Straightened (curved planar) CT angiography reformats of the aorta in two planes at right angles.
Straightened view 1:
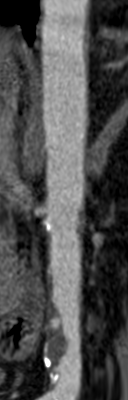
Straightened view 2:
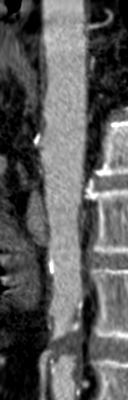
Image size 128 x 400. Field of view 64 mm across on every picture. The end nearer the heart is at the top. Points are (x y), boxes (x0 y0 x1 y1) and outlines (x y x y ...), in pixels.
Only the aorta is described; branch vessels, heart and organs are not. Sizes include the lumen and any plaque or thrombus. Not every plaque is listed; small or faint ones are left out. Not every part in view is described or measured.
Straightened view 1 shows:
Aorta from the descending thoracic part to the abdominal part (38 0 88 292): not aneurysmal, dissected or narrowed, up to about 22 mm wide on this picture.
Abdominal aorta (40 288 85 399): stenosis, greatest width here about 16 mm. Contrast-filled lumen: outline (72 289 79 292 78 392 75 399 61 399 59 392 51 394 49 399 40 399 55 388 59 363 68 347 62 324 59 323 57 328 51 325 51 321 60 316 52 300 53 293), near 230 HU. Non-calcified plaque or thrombus: outline (51 302 59 316 54 316 50 320 50 326 54 329 61 328 67 345 65 353 55 365 52 364 47 350 47 337 50 330 46 324 47 309).
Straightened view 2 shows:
Aorta from the descending thoracic part to the abdominal part (34 0 89 292): not aneurysmal, dissected or narrowed, up to about 22 mm wide on this picture. Non-calcified plaque or thrombus: (45 72). Wall calcification: (36 140); (51 267).
Abdominal aorta (47 287 83 399): narrowed lumen (stenosis), up to about 16 mm wide on this picture. Contrast-filled lumen: (62 380); (63 305). Non-calcified plaque or thrombus: (67 344).
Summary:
Stenosis of the abdominal aorta. Calcified plaque and non-calcified plaque or thrombus.